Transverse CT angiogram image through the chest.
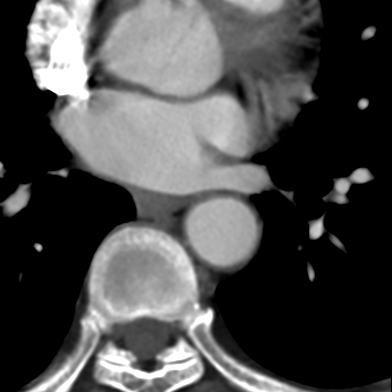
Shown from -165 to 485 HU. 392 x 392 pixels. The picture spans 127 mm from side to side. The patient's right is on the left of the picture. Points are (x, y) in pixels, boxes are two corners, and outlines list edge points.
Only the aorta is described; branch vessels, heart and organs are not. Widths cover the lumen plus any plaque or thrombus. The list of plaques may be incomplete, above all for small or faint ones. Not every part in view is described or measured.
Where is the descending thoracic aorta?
Outline (212, 200) (239, 202) (254, 223) (254, 238) (248, 250) (231, 263) (212, 263) (189, 240) (191, 212).
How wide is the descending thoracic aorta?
22 x 21 mm.
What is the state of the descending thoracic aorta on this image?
Single lumen, without aneurysm or stenosis.
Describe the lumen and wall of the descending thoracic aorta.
Lumen: near 280 HU.